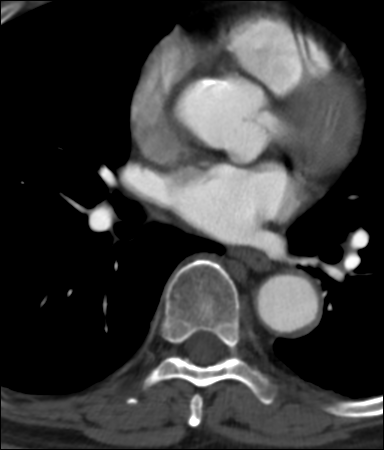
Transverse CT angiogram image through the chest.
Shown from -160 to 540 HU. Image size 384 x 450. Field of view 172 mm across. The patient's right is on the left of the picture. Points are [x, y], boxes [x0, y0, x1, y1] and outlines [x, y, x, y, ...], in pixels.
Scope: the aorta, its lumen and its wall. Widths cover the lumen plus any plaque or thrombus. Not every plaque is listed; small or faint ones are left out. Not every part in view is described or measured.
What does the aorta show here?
Proximal ascending aorta: [177, 78, 278, 161]
- finding: no dissection or stenosis seen; the true width is hard to judge on this cut
- size: about 33 mm wide, cut at a slant
- calcified plaque: [209, 82], along the right anterior wall
Descending aorta: [255, 270, 321, 336]
- finding: not aneurysmal, dissected or narrowed
- size: diameter about 30 mm
- lumen: outline [278, 276, 305, 279, 317, 302, 314, 317, 308, 323, 292, 330, 275, 329, 261, 317, 258, 303, 261, 288, 270, 279], near 330 HU
- non-calcified wall material: outline [317, 312, 320, 312, 317, 321, 300, 335, 282, 336, 274, 333, 274, 330, 291, 332, 298, 329, 308, 324], on the left posterior side, about 70 HU